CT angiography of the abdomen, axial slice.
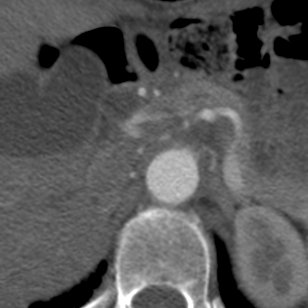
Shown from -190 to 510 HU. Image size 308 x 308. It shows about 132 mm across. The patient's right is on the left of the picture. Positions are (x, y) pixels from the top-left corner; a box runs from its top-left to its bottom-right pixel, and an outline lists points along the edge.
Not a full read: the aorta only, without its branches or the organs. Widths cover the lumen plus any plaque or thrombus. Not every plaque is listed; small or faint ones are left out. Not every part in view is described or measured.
Aorta:
Abdominal aorta (148, 151)-(197, 203): no aneurysm, dissection or stenosis, 23 x 21 mm.
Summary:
No aneurysm, dissection or stenosis here.